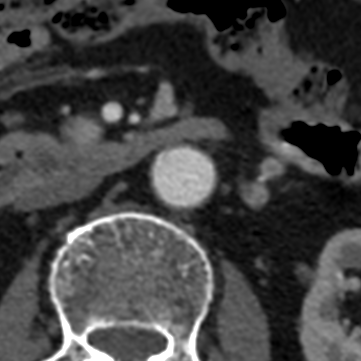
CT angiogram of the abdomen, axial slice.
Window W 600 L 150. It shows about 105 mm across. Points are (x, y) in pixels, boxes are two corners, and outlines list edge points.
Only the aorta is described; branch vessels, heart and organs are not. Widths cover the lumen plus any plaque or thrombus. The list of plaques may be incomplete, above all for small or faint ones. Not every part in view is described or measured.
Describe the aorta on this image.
Abdominal aorta: (154, 150)-(211, 204)
- finding: no aneurysm, dissection or stenosis
- size: about 17 mm across
- contrast-filled lumen: about 270 HU